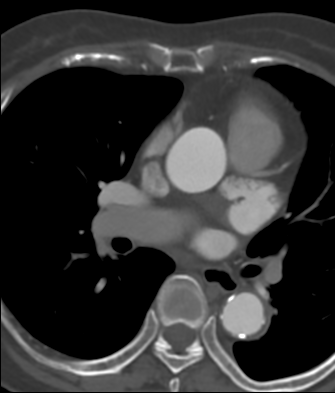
CT angiogram of the chest, axial slice.
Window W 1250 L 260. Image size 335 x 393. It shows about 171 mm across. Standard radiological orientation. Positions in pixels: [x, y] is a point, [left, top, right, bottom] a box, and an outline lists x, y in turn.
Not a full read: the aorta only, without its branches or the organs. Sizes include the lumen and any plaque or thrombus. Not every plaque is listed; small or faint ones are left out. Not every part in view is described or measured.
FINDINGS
Proximal ascending aorta outline [195, 127, 209, 128, 220, 137, 226, 150, 226, 168, 222, 177, 213, 186, 200, 192, 185, 192, 170, 181, 166, 173, 166, 158, 176, 140, 184, 132]: no aneurysm, dissection or stenosis, short axis about 30 mm (oblique cut). Lumen: about 500 HU.
Descending thoracic aorta outline [243, 292, 253, 293, 265, 303, 268, 310, 268, 321, 260, 333, 240, 340, 224, 328, 221, 314, 225, 307, 225, 300, 231, 295]: not aneurysmal, dissected or narrowed, about 24 mm across. Non-calcified plaque or thrombus: [266, 312], on the left side, about 50 HU. Wall calcification: [231, 298], on the right anterior side; [242, 336], on the posterior side.
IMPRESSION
No aneurysm, dissection or stenosis here. Atherosclerosis, with calcified plaque and non-calcified plaque or thrombus.